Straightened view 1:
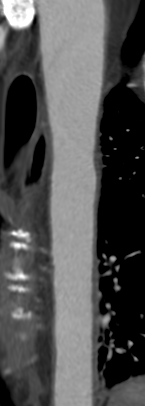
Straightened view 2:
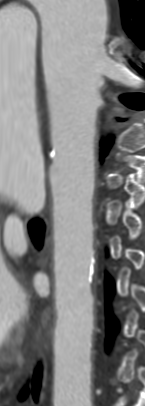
CT angiography: the aorta straightened along its center line, two perpendicular views.
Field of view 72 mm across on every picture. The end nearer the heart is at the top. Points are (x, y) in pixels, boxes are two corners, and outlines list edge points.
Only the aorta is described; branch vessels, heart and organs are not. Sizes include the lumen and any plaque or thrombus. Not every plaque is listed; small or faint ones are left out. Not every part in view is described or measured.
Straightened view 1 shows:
[{"segment": "aorta from the ascending part to the descending thoracic part", "location": "outline (37, 0) (103, 0) (104, 3) (106, 19) (103, 38) (103, 74) (92, 151) (96, 176) (90, 301) (92, 304) (92, 405) (55, 405) (54, 402) (57, 357) (54, 321) (54, 265) (50, 264) (53, 149) (42, 68) (41, 22)", "finding": "no aneurysm, dissection or stenosis", "size": "greatest width here about 32 mm"}]
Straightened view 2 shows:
[{"segment": "aorta from the ascending part to the descending thoracic part", "location": "outline (27, 0) (104, 0) (107, 22) (103, 43) (106, 54) (119, 65) (104, 79) (100, 88) (102, 102) (96, 109) (93, 138) (94, 281) (89, 286) (93, 297) (91, 405) (53, 403) (56, 310) (53, 198) (48, 175) (52, 139) (41, 54) (41, 21)", "finding": "no aneurysm, dissection or stenosis", "size": "up to about 32 mm wide on this picture", "wall calcification": "(52, 154); (91, 271)"}]
Summary:
No aneurysm, dissection or stenosis here. Atherosclerosis, with aortic wall calcification.